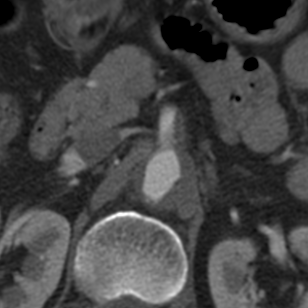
CT angiogram of the abdomen, axial slice.
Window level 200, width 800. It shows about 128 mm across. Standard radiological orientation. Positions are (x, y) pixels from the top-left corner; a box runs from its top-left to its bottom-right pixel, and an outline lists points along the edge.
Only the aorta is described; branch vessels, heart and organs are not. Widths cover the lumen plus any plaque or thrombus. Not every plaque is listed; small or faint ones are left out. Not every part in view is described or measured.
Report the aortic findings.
Abdominal aorta: (134, 142)-(196, 205)
- finding: non-enhancing thickening of the wall that narrows the lumen
- size: diameter about 26 mm
- lumen: outline (165, 150) (175, 153) (179, 176) (155, 200) (145, 194) (145, 171) (153, 157), 40% of the cross-section
- wall thickening: (185, 182), around most of the circumference